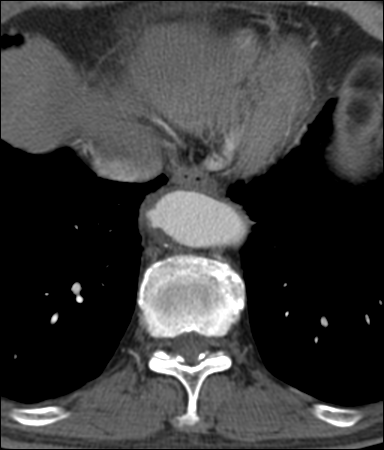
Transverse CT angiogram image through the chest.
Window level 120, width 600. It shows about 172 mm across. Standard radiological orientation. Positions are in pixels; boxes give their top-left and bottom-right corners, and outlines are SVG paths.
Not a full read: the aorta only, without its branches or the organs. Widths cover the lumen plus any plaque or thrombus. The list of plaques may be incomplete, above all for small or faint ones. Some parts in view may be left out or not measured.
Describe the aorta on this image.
Descending aorta outline M173 192L202 194L230 207L242 222L243 233L236 240L213 245L192 246L182 242L166 243L160 240L146 226L143 210L152 198Z: not aneurysmal, dissected or narrowed, cut lengthwise, about 23 mm wide. Non-calcified wall material: outline M158 195H161V198L155 207L143 213L146 204Z; outline M143 215L149 218L154 227H160L172 236L176 243L160 240L146 226Z.